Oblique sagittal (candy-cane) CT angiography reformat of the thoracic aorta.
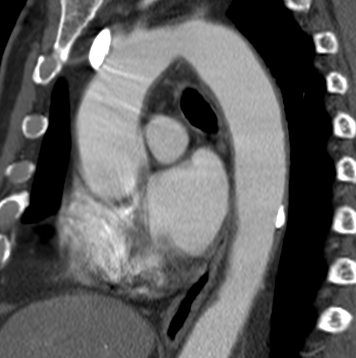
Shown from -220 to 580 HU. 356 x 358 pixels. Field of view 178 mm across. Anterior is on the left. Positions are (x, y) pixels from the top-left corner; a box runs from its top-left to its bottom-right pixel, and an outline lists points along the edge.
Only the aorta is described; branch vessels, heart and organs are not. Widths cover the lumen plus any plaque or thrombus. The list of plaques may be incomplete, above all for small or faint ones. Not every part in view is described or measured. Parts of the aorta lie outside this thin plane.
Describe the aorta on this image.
Aorta from the ascending part to the diaphragm outline (195, 15) (234, 33) (267, 71) (281, 103) (288, 150) (280, 239) (261, 297) (248, 311) (230, 357) (179, 357) (224, 281) (235, 229) (234, 151) (211, 88) (182, 54) (170, 58) (143, 93) (136, 129) (147, 159) (138, 167) (82, 167) (77, 137) (83, 98) (114, 36) (138, 28) (176, 30): no aneurysm, dissection or stenosis, up to about 30 mm wide on this picture. Non-calcified plaque or thrombus: (216, 296); (256, 297); (276, 238). Calcified plaque: (280, 216).